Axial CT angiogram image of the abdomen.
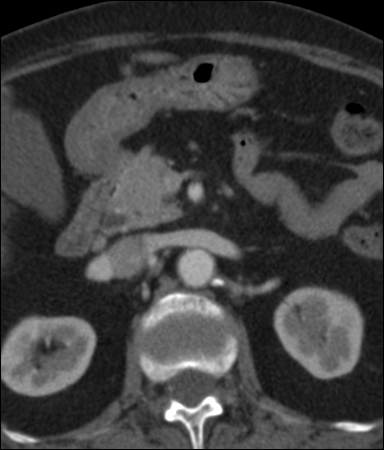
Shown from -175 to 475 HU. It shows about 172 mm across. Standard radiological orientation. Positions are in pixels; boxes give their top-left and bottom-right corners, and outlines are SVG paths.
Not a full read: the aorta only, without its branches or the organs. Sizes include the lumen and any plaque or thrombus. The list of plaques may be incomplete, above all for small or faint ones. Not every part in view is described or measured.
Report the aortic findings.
Abdominal aorta outline M189 251H203L212 261L210 274L201 284H191L182 275L180 261Z: no aneurysm, dissection or stenosis, diameter about 15 mm.